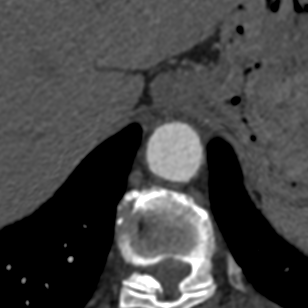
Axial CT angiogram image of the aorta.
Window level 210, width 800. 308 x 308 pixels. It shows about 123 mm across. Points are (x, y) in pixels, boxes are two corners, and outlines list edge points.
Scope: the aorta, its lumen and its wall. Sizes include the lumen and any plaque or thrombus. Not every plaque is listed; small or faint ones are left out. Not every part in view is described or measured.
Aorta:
Aorta (146, 122)-(202, 181): not aneurysmal, dissected or narrowed, about 23 mm across.
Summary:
No aneurysm, dissection or stenosis here.